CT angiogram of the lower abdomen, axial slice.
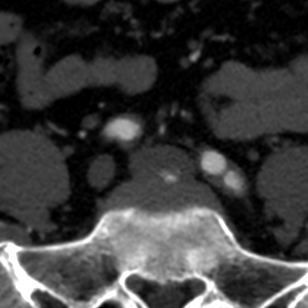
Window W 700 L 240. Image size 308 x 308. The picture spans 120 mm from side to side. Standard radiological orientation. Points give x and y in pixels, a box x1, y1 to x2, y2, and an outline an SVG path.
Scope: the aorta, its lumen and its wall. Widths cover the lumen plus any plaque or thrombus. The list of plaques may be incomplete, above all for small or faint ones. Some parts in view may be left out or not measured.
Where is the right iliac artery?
(x=126, y=126).
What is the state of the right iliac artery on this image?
No dissection or stenosis seen.
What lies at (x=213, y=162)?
Contrast-filled lumen of the left iliac artery.
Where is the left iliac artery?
x1=204 y1=154 x2=222 y2=170.
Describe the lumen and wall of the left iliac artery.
Contrast-filled lumen: about 350 HU.
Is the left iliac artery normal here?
No aneurysm, dissection or stenosis.
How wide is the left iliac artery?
About 7 mm wide, cut at a slant.